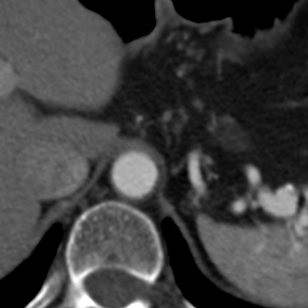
CT angiography of the aorta, axial slice.
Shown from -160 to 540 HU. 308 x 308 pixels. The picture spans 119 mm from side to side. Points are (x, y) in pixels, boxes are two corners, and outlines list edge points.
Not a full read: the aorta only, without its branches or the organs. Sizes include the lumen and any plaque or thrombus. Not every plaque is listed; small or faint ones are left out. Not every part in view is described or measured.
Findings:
Aorta outline (127, 152) (143, 152) (155, 166) (154, 183) (141, 196) (127, 196) (113, 182) (113, 166) (118, 157): not aneurysmal, dissected or narrowed, measuring 18 by 17 mm. Lumen: near 320 HU.
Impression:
No aneurysm, dissection or stenosis here.